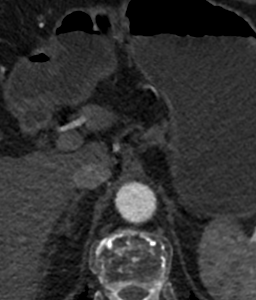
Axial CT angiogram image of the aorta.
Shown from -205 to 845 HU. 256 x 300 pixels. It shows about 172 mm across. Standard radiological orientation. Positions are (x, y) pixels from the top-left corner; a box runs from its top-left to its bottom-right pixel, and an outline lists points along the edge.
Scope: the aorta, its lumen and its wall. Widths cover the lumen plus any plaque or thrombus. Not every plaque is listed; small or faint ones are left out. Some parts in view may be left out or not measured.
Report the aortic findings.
Aorta: (116, 183)-(155, 221)
- finding: wider than usual
- size: about 27 mm across
- patent lumen: about 510 HU